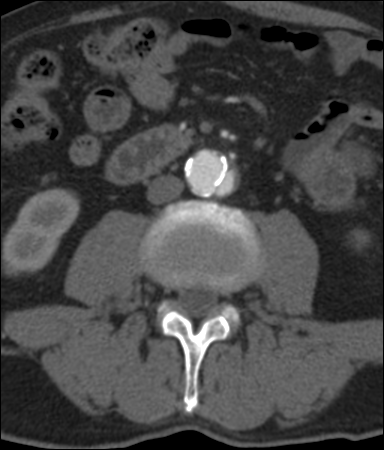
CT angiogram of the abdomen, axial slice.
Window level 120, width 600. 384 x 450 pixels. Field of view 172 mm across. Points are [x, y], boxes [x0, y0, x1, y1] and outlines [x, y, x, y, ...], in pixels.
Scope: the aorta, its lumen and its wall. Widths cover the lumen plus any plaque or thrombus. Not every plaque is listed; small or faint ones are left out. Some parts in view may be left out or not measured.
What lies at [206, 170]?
True lumen of the abdominal aorta.
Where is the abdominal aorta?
[185, 150, 237, 195].
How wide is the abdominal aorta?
25 x 20 mm.
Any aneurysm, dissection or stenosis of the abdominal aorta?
Dissection, with two lumens.
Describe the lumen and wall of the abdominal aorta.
True lumen: outline [201, 150, 215, 153, 215, 159, 219, 162, 218, 174, 207, 191, 200, 191, 189, 182, 198, 158, 197, 153], on the right anterior side, about 260 HU. False lumen: outline [228, 171, 233, 173, 230, 191, 219, 195, 217, 190, 227, 177], on the left posterior side, near 250 HU. Non-calcified wall material: [231, 167], on the left side, near 60 HU. Calcified plaque: [189, 163], along the right wall; [218, 182], on the left posterior side.